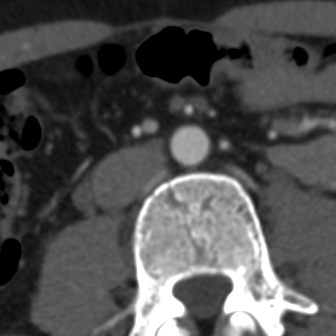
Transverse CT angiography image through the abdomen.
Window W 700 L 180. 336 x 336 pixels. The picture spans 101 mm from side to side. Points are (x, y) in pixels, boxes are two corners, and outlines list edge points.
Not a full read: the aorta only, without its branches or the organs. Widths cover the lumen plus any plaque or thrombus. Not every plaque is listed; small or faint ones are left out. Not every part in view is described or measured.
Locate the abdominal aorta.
Outline (183, 127) (196, 127) (206, 137) (206, 152) (196, 162) (182, 162) (173, 155) (173, 137).
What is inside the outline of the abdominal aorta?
Contrast-filled lumen: about 270 HU.
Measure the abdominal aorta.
About 11 mm across.
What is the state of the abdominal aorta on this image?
Unremarkable.